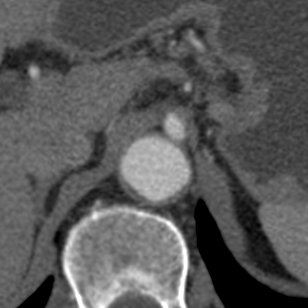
CT angiogram of the aorta, axial slice.
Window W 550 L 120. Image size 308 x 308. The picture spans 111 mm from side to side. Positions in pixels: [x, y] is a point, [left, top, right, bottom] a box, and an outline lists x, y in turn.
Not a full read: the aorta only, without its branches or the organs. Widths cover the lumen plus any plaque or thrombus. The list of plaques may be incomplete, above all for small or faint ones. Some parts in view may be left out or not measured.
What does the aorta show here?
Aorta [118, 136, 190, 204]: not aneurysmal, dissected or narrowed, about 25 mm across. Contrast-filled lumen: [155, 167], about 220 HU. Non-calcified wall material: [134, 193], on the right posterior side.